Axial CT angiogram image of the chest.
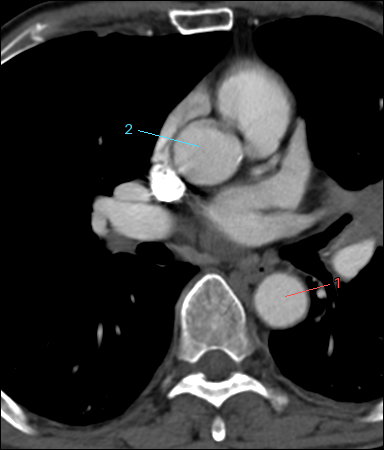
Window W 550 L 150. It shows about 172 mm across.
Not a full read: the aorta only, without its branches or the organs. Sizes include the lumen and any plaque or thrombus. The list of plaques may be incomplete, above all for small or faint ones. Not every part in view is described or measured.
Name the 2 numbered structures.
1. Patent lumen of the descending aorta.
2. Patent lumen of the proximal ascending aorta.
No aneurysm, dissection or stenosis here.